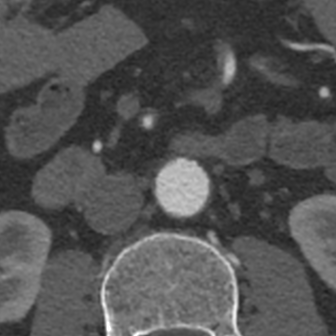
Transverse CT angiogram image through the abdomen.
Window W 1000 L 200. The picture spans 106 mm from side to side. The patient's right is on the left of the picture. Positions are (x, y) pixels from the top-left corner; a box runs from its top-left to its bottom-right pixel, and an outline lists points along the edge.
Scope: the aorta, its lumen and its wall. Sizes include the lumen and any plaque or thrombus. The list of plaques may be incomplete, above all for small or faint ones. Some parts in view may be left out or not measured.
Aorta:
Abdominal aorta (156, 154)-(208, 215): no aneurysm, dissection or stenosis, 19 x 17 mm. Patent lumen: about 420 HU.
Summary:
No aneurysm, dissection or stenosis here.